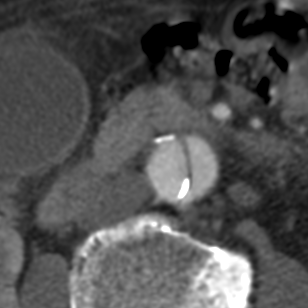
CT angiography of the abdomen, axial slice.
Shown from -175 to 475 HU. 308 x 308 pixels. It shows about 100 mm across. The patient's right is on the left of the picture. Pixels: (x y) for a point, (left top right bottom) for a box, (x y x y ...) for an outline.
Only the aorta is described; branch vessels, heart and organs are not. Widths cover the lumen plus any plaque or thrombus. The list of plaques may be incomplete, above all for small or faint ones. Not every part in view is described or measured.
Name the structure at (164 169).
True lumen of the abdominal aorta.
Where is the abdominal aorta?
(149 138 214 201).
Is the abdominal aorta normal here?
Dissected, with a true and a false lumen.
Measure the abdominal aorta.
22 x 21 mm.
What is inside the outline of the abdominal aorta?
True lumen: (164 169), on the right side. False lumen: (204 167), on the left side, about 240 HU. Calcified plaque: (159 140), along the right anterior wall; (185 187), along the posterior wall.